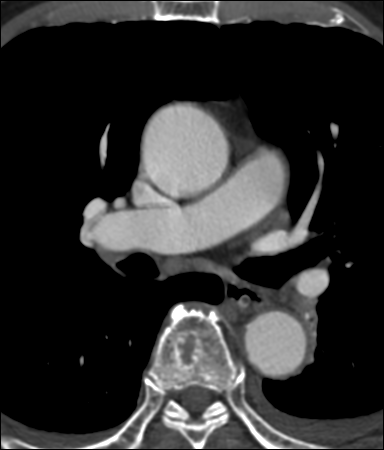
CT angiogram of the chest, axial slice.
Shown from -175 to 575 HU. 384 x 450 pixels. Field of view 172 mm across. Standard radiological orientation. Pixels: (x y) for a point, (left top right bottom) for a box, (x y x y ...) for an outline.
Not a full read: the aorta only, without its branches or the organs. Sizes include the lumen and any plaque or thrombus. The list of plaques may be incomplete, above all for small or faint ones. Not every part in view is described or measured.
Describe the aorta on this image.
Ascending aorta (141 104 227 198): mildly dilated, about 41 mm across.
Descending aorta (243 309 309 377): wider than usual, measuring 32 by 30 mm. Patent lumen: near 320 HU.